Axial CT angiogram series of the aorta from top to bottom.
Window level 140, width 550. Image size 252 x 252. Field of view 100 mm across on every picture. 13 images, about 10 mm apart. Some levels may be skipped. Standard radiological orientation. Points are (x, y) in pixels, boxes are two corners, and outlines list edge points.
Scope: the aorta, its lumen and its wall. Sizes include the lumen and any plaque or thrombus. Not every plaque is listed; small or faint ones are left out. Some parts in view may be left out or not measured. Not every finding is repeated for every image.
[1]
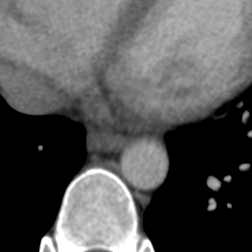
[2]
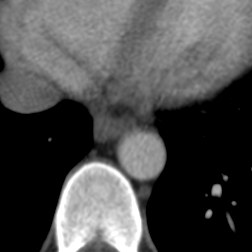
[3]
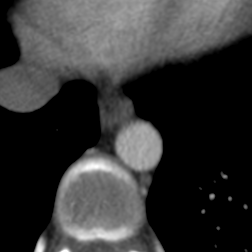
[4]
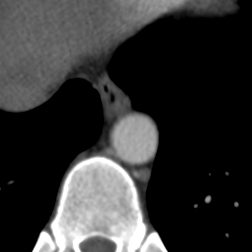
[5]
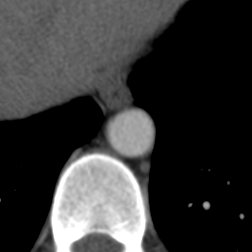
Image 3. Descending thoracic aorta (117, 123)-(160, 170): normal, about 18 mm across.
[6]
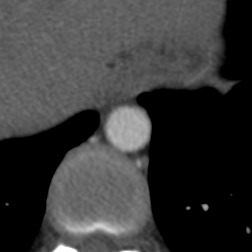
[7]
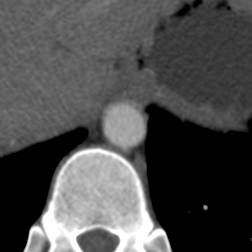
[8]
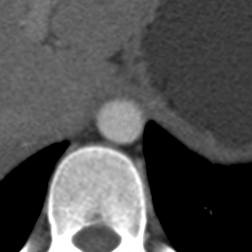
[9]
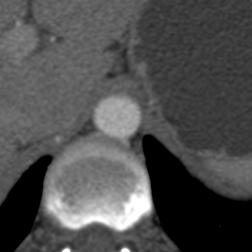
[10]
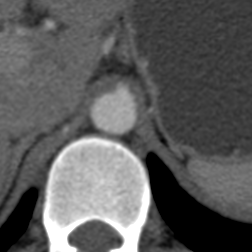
Image 8. Aorta (98, 100)-(141, 143): unremarkable, measuring 18 by 17 mm.
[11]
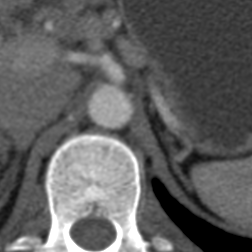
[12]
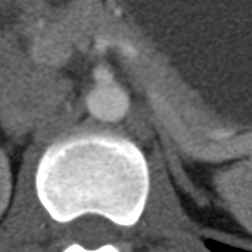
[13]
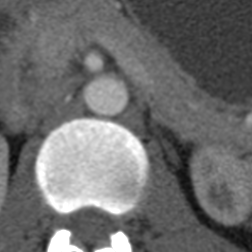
Image 11. Aorta (88, 85)-(131, 128): unremarkable, measuring 18 by 16 mm.
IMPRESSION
Normal aorta on these images.